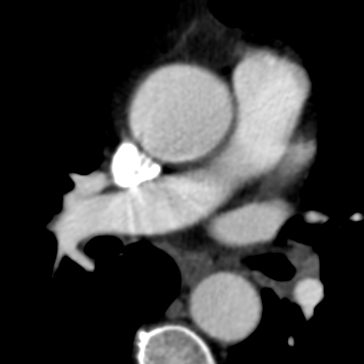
Axial CT angiography image of the chest.
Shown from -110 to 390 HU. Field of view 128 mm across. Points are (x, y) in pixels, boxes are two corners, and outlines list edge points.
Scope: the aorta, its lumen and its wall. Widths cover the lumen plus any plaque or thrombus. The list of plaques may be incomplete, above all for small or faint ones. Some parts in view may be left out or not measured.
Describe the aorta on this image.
Ascending aorta outline (167, 67) (202, 70) (227, 91) (229, 123) (222, 136) (201, 155) (162, 159) (148, 153) (133, 134) (131, 107) (135, 97) (153, 74): single lumen, without aneurysm or stenosis, diameter about 34 mm. Lumen: about 250 HU.
Descending thoracic aorta outline (219, 273) (241, 277) (258, 298) (258, 317) (254, 325) (236, 339) (210, 335) (192, 315) (192, 294) (206, 278): no aneurysm, dissection or stenosis, measuring 24 by 22 mm.